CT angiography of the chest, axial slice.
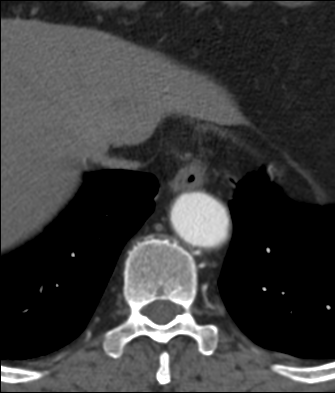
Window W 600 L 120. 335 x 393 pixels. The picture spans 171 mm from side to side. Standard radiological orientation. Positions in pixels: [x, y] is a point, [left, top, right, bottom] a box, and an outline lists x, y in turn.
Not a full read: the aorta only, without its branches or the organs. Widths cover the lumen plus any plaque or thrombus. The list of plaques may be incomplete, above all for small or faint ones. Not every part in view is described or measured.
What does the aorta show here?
Descending aorta: [172, 193, 227, 247]
- finding: not aneurysmal, dissected or narrowed
- size: about 26 mm wide, cut at a slant